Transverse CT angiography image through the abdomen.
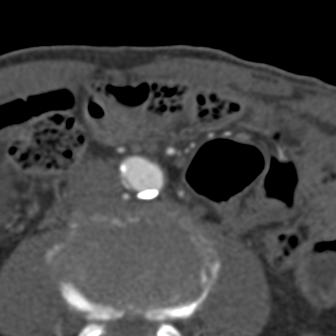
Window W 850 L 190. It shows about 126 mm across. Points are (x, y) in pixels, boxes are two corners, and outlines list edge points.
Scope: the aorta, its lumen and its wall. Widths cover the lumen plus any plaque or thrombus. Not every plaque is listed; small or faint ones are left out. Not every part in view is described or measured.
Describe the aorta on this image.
Abdominal aorta (119, 156)-(164, 199): not aneurysmal, dissected or narrowed, about 15 mm wide, cut at a slant. Contrast-filled lumen: outline (130, 157) (140, 157) (155, 165) (161, 171) (161, 186) (144, 187) (139, 191) (129, 185) (125, 176) (129, 165) (125, 161). Wall calcification: (123, 168), along the right wall; (148, 194), along the posterior wall.